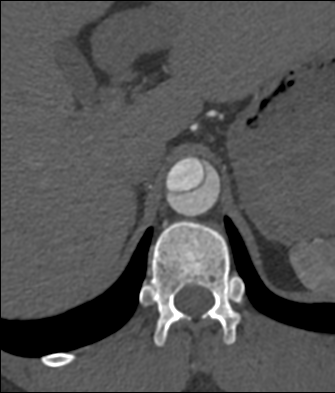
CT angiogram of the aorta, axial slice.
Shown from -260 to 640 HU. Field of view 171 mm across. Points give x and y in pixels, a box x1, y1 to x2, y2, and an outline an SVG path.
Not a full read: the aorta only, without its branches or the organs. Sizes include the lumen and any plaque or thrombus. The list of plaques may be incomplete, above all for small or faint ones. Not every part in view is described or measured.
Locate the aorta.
x1=166 y1=159 x2=218 y2=214.
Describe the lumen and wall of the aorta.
True lumen: outline M183 159L199 161L203 171L202 180L188 190H170L166 185L168 174L173 166Z, along the right anterior wall. False lumen: outline M207 166L218 177V193L213 203L206 210L195 214H185L175 209L169 202V198L180 197L199 189L206 182Z, on the left posterior side, near 290 HU.
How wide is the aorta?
Diameter about 28 mm.
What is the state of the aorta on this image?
Dissection.